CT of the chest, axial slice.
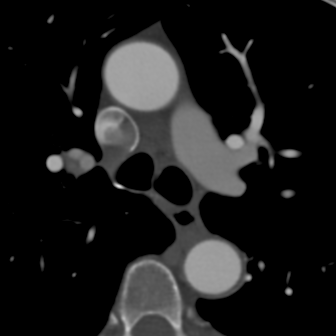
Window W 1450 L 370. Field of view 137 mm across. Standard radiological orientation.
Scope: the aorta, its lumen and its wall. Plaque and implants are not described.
The image passes through the ascending aorta and descending thoracic aorta.
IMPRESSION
Arterial phase. The aortic blood measures about 550 HU. No aneurysm or dissection.